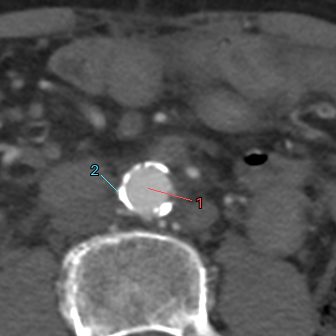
CT angiography of the abdomen, axial slice.
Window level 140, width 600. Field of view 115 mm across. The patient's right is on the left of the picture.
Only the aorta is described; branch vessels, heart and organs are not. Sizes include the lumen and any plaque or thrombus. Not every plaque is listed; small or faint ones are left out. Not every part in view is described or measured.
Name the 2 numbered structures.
1. Contrast-filled lumen of the abdominal aorta.
2. Calcified plaque in the abdominal aorta.
No aneurysm, dissection or stenosis here. Atherosclerosis, with calcified plaque.